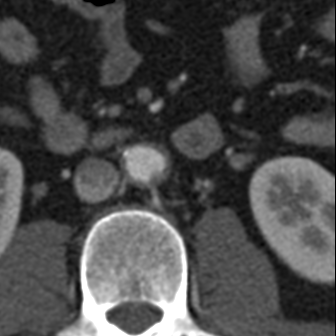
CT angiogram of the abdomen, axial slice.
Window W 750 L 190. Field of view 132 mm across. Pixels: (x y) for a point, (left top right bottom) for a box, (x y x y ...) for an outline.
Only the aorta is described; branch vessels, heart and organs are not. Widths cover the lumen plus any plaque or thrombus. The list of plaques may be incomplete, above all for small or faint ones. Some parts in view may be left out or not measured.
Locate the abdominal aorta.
Outline (135 141 152 141 168 156 168 172 155 185 138 185 123 171 124 150).
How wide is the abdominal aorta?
19 x 18 mm.
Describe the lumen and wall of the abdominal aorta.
Patent lumen: outline (136 145 154 148 164 157 164 168 147 181 135 180 126 168 123 156 125 150), about 290 HU. Non-calcified plaque or thrombus: outline (165 167 168 172 161 181 155 185 146 184), along the left posterior wall, near 80 HU.
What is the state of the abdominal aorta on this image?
Not aneurysmal, dissected or narrowed.